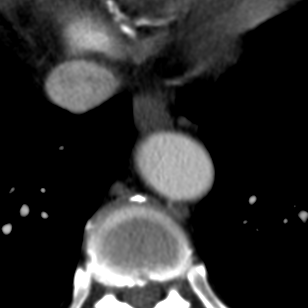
CT angiogram of the chest, axial slice.
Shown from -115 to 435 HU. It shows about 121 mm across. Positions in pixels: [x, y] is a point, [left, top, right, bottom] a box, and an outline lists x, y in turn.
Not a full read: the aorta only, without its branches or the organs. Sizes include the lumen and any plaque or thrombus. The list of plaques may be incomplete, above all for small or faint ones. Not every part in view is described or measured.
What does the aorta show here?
Descending thoracic aorta [138, 133, 210, 200]: single lumen, without aneurysm or stenosis, short axis about 24 mm (oblique cut). Lumen: near 270 HU.